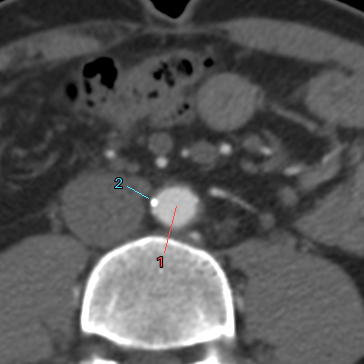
Transverse CT angiography image through the abdomen.
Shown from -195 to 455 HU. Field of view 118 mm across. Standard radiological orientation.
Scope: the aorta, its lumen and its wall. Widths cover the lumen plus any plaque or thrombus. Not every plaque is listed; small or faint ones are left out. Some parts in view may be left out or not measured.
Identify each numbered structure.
1. Contrast-filled lumen of the abdominal aorta.
2. Calcified plaque in the abdominal aorta.
No aneurysm, dissection or stenosis here. Atherosclerosis, with calcified and non-calcified wall material.